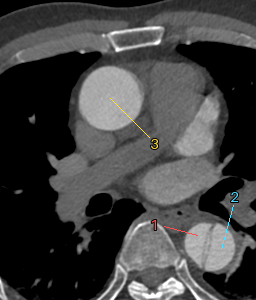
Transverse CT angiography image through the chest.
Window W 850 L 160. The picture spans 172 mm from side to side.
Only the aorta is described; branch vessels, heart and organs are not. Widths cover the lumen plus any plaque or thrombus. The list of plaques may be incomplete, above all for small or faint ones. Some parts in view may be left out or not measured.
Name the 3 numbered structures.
1. True lumen of the descending aorta.
2. False lumen of the descending aorta.
3. Contrast-filled lumen of the ascending aorta.
Mild dilatation of the ascending aorta. Dissection of the descending aorta. The ascending aorta is spared here and on the rest of the scan: Stanford type B.